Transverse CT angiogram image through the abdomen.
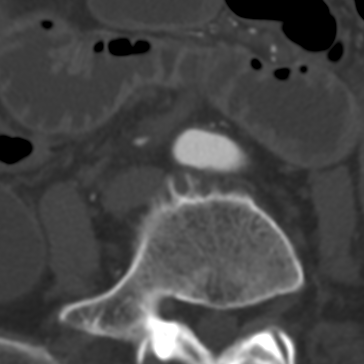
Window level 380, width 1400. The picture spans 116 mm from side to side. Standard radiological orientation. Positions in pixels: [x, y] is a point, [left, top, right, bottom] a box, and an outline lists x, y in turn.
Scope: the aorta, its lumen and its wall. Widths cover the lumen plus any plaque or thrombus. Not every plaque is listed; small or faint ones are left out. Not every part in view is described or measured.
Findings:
Abdominal aorta [175, 129, 243, 172]: without aneurysm or stenosis, at or near the bifurcation, short axis about 12 mm.
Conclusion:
No aneurysm, dissection or stenosis here.